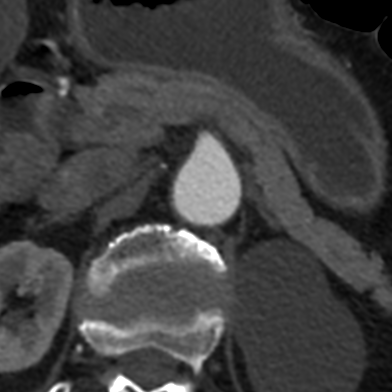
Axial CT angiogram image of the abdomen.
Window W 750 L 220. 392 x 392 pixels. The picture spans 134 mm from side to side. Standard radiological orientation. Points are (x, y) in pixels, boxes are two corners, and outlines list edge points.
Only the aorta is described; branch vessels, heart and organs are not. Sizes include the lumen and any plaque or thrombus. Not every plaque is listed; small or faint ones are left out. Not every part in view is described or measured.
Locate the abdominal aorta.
Outline (215, 152) (227, 156) (237, 175) (237, 204) (220, 221) (191, 221) (175, 205) (175, 182) (193, 156).
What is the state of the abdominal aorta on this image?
Single lumen, without aneurysm or stenosis.
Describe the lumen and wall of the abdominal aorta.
Lumen: near 350 HU.
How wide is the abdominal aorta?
25 x 22 mm.